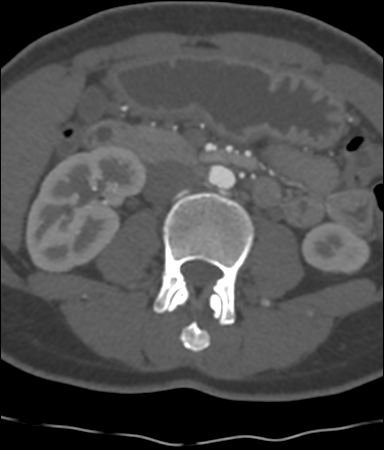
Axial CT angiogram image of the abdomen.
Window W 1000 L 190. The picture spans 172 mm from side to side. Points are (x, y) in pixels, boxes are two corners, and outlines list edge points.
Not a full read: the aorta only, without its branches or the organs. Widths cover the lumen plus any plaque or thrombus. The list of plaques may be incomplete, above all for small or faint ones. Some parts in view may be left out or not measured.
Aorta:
Abdominal aorta outline (214, 167) (227, 170) (233, 176) (233, 182) (229, 186) (219, 186) (212, 179): unremarkable, about 8 mm wide, cut at a slant.
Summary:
Normal aorta here.